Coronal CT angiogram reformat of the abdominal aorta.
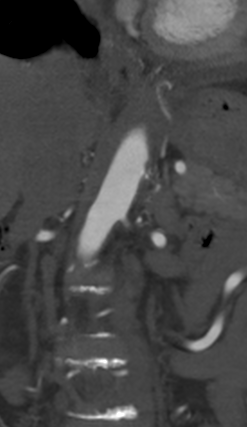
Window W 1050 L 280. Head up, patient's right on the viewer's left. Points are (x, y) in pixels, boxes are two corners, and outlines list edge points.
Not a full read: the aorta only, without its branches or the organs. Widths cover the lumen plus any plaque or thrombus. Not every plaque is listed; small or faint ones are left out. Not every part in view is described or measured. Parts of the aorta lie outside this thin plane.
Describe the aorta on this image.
Abdominal aorta outline (134, 128) (144, 128) (146, 136) (145, 176) (137, 185) (137, 193) (125, 219) (112, 225) (89, 263) (84, 263) (84, 258) (77, 253) (81, 228) (120, 141): not aneurysmal, dissected or narrowed.